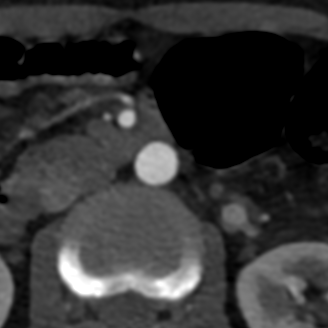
Transverse CT angiography image through the abdomen.
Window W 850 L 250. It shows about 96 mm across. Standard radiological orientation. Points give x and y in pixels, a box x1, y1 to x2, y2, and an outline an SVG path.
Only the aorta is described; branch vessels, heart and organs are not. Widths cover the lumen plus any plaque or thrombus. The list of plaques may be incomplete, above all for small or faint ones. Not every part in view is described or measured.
FINDINGS
Abdominal aorta x1=136 y1=144 x2=175 y2=184: normal, measuring 13 by 12 mm.
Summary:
Normal aorta here.